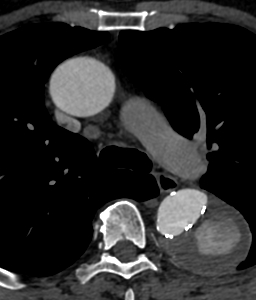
Axial CT angiography image of the chest.
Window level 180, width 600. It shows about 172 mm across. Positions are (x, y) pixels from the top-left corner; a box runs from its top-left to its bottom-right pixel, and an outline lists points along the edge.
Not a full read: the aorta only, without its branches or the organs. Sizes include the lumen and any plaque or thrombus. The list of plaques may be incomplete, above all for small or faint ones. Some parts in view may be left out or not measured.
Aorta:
Ascending aorta (50, 57)-(114, 116): wider than usual, about 42 mm across. Lumen: about 240 HU.
Descending thoracic aorta (158, 189)-(249, 274): dissected and aneurysmal, measuring 66 by 51 mm. True lumen: outline (183, 189) (202, 192) (206, 196) (206, 203) (202, 203) (198, 217) (193, 223) (185, 221) (184, 229) (180, 233) (173, 235) (166, 230) (164, 234) (158, 219) (158, 209) (167, 196) (176, 196) (177, 192), along the right anterior wall. False lumen: (206, 244), on the left posterior side, about 180 HU. Non-calcified wall material: (187, 245), along the right posterior wall, about 50 HU. Bright stent struts ring the lumen.
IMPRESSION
Mild dilatation of the ascending aorta. Aneurysm with dissection of the descending thoracic aorta. The ascending aorta is spared here and on the rest of the scan: Stanford type B.